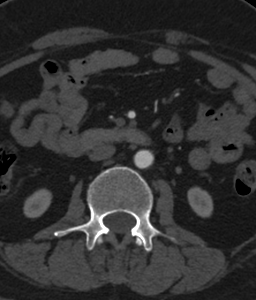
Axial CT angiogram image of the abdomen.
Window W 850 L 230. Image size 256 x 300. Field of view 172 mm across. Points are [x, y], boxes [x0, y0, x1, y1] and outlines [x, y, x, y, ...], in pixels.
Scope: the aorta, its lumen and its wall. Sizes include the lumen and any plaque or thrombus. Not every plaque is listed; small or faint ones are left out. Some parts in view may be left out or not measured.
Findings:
Abdominal aorta [134, 150, 153, 167]: single lumen, without aneurysm or stenosis, 14 x 12 mm.
Summary:
No aneurysm, dissection or stenosis here.